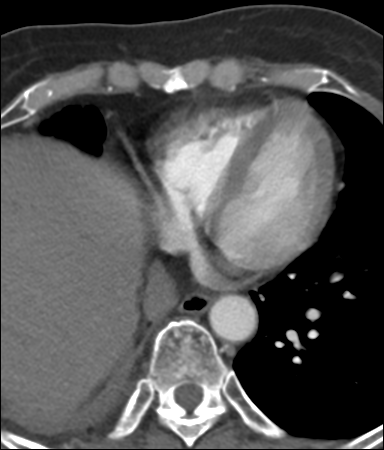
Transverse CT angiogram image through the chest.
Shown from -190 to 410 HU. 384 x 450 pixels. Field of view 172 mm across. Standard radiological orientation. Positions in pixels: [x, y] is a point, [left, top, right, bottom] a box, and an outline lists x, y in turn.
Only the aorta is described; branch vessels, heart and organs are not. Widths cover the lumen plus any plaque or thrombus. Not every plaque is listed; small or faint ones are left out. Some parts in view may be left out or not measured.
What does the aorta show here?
Descending thoracic aorta outline [222, 297, 245, 299, 254, 311, 254, 326, 245, 338, 229, 339, 215, 331, 210, 314, 212, 307]: single lumen, without aneurysm or stenosis, 21 x 19 mm. Lumen: near 260 HU.